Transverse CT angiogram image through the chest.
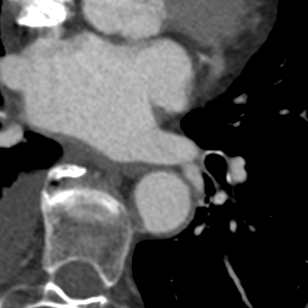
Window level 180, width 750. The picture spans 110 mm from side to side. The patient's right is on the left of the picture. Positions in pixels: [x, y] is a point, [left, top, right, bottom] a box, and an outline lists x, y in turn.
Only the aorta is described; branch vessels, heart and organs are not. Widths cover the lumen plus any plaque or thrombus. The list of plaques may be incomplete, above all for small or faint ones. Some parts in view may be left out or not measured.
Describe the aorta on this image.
Descending thoracic aorta outline [157, 169, 182, 173, 193, 184, 197, 194, 193, 218, 177, 232, 150, 232, 134, 222, 134, 188, 147, 173]: no aneurysm, dissection or stenosis, 24 x 23 mm. Lumen: [163, 200]. Non-calcified wall material: [138, 220], on the right posterior side; outline [190, 184, 197, 194, 197, 208, 193, 218, 187, 222], along the left wall.